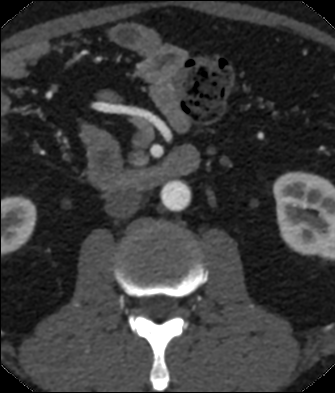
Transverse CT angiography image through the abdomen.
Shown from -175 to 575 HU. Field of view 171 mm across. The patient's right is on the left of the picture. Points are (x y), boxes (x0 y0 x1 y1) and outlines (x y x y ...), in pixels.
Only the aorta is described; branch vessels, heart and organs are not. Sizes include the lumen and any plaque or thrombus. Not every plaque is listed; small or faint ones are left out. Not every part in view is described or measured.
FINDINGS
Abdominal aorta (161 181 189 210): unremarkable, measuring 16 by 15 mm.
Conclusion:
Normal aorta here.